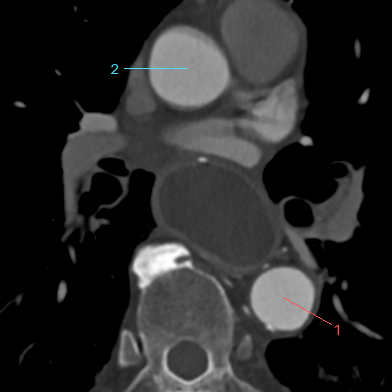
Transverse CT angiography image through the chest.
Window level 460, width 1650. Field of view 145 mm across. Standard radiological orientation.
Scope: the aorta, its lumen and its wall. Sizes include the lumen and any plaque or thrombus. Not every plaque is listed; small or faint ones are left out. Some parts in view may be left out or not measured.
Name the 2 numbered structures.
1. Contrast-filled lumen of the descending aorta.
2. Contrast-filled lumen of the proximal ascending aorta.
No aneurysm, dissection or stenosis here.